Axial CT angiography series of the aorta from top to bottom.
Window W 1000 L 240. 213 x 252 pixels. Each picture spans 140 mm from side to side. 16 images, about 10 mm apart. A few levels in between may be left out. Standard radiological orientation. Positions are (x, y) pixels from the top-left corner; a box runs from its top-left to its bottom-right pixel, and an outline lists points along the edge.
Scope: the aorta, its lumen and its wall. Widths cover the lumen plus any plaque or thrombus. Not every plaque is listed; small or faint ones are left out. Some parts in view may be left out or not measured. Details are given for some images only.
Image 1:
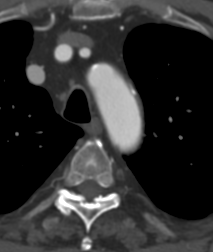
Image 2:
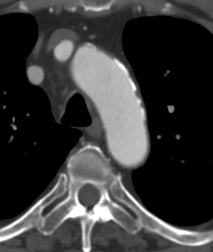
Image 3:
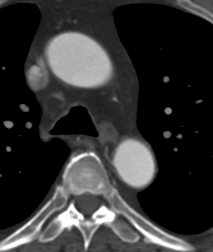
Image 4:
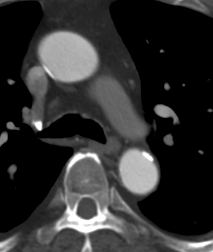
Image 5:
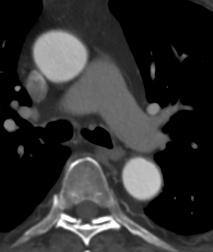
Image 3. Ascending aorta outline (66, 33) (76, 33) (84, 36) (95, 43) (107, 57) (109, 70) (107, 76) (101, 82) (92, 85) (80, 85) (64, 79) (55, 72) (50, 61) (49, 50) (52, 43) (58, 37): single lumen, without aneurysm or stenosis, about 32 mm wide, cut at a slant. Descending thoracic aorta outline (126, 141) (135, 141) (142, 145) (148, 151) (152, 161) (152, 173) (150, 178) (140, 185) (134, 185) (126, 181) (115, 165) (118, 148): single lumen, without aneurysm or stenosis, about 24 mm wide, cut at a slant.
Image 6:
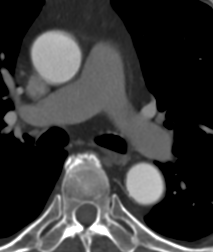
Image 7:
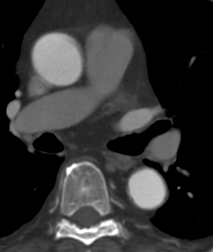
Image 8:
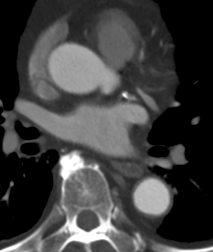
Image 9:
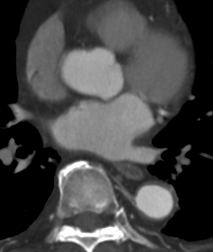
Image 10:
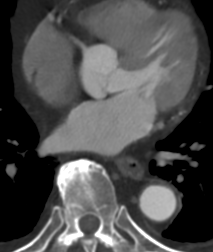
Image 7. Proximal ascending aorta (53, 46): no dissection or stenosis seen. Descending thoracic aorta outline (141, 171) (153, 171) (159, 177) (163, 185) (164, 195) (161, 201) (153, 206) (141, 206) (128, 194) (130, 179): not aneurysmal, dissected or narrowed, diameter about 24 mm.
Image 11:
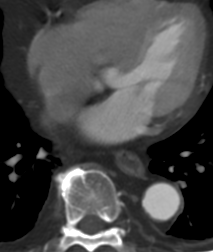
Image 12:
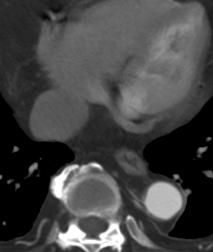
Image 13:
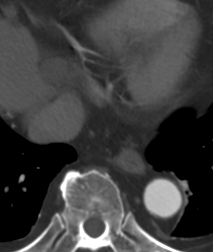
Image 12. Descending thoracic aorta outline (158, 183) (170, 185) (180, 196) (179, 208) (166, 218) (162, 218) (151, 212) (146, 205) (148, 190) (154, 184): no aneurysm, dissection or stenosis, 24 x 22 mm.
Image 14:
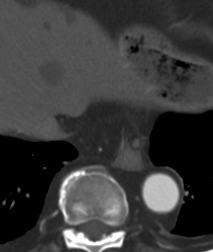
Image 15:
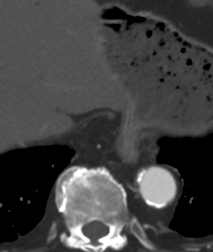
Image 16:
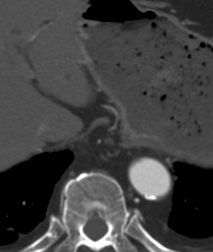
Image 14. Descending thoracic aorta outline (155, 175) (168, 177) (176, 186) (177, 198) (169, 209) (155, 209) (149, 206) (144, 198) (145, 182): no aneurysm, dissection or stenosis, about 23 mm across.
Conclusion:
In the parts described, no aneurysm, dissection or stenosis on these images. Aortic wall calcification.